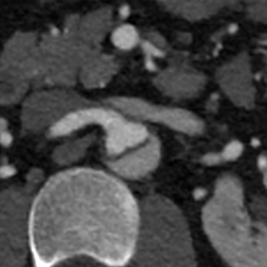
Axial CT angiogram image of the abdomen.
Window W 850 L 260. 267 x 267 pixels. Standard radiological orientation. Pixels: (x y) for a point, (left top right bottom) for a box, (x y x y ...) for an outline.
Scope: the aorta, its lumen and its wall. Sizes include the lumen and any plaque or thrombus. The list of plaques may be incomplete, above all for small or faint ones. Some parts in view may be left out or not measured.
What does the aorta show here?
Abdominal aorta: outline (77 109 111 109 128 122 140 122 159 144 159 158 154 167 135 177 126 177 113 170 109 166 105 146 105 130 99 124 73 126 70 114)
- finding: dissection
- true lumen: outline (77 109 111 109 128 122 140 122 151 137 117 154 108 154 105 146 107 132 101 124 90 121 83 126 73 126 70 123 70 114), near 380 HU
- false lumen: outline (151 139 157 139 159 144 159 158 154 167 135 177 126 177 109 166 110 162 117 162 145 148), about 260 HU